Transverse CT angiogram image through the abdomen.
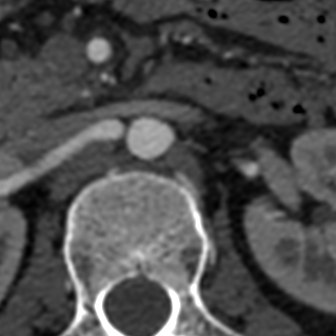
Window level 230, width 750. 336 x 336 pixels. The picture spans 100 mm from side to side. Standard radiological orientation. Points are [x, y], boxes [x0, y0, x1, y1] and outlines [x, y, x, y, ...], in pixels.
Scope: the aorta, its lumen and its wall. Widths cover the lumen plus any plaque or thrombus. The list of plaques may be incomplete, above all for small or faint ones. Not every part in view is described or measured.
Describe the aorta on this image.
Abdominal aorta: [129, 120, 171, 155]
- finding: not aneurysmal, dissected or narrowed
- size: 13 x 11 mm